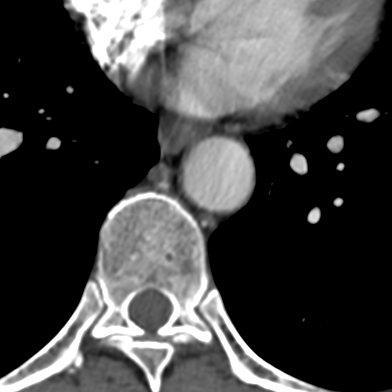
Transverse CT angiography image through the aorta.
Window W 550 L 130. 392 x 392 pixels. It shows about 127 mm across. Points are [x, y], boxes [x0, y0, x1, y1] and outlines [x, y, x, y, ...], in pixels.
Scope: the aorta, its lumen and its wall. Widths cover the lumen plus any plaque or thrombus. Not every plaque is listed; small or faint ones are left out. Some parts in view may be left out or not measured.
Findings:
Aorta [187, 139, 251, 209]: not aneurysmal, dissected or narrowed, 24 x 21 mm.
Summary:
No aneurysm, dissection or stenosis here.